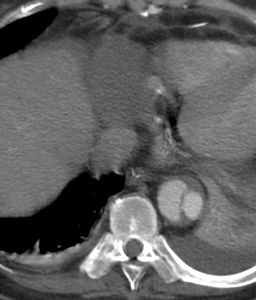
CT angiogram of the chest, axial slice.
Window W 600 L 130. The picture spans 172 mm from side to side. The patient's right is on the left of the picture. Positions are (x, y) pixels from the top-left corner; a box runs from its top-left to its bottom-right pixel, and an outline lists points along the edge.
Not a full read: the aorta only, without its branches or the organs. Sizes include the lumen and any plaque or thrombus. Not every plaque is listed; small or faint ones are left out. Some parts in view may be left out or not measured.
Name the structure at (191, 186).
Non-calcified wall material in the descending aorta.
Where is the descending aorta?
(159, 179)-(202, 224).
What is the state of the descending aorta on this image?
Dissected, with a true and a false lumen.
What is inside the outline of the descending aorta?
True lumen: outline (191, 191) (198, 194) (202, 200) (200, 211) (194, 218) (190, 218) (185, 214) (186, 207) (183, 201) (185, 196), on the left side, about 250 HU. False lumen: outline (172, 180) (180, 181) (186, 186) (177, 203) (179, 209) (179, 217) (177, 220) (172, 220) (167, 217) (159, 207) (159, 192) (163, 185), on the right side, near 210 HU. Non-calcified wall material: outline (180, 205) (184, 214) (190, 219) (193, 219) (193, 221) (187, 224) (175, 224) (172, 222) (177, 221) (180, 217), on the posterior side; outline (181, 179) (187, 179) (193, 182) (198, 187) (200, 193) (191, 190) (184, 196) (181, 202) (180, 198) (187, 188) (186, 184) (181, 181), on the left anterior side.
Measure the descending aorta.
32 x 30 mm.